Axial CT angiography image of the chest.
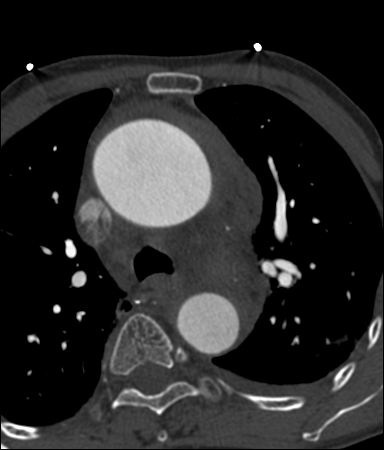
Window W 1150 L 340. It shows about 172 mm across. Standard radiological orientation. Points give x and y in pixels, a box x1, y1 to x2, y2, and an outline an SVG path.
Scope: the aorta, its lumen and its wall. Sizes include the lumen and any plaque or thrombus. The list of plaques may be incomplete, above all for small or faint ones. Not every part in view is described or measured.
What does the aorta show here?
Ascending aorta outline M136 119H160L173 123L185 131L206 156L212 173L210 196L192 218L180 224L162 227H143L134 224L107 209L104 197L93 182L92 159L96 144L111 129Z: aneurysm, short axis about 48 mm (oblique cut).
Descending thoracic aorta outline M198 293H217L229 299L237 310V338L221 353H201L193 348L176 328V316L180 305L189 296Z: no aneurysm, dissection or stenosis, measuring 30 by 27 mm. Contrast-filled lumen: near 480 HU.